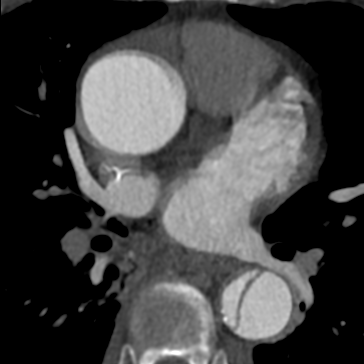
Transverse CT angiogram image through the chest.
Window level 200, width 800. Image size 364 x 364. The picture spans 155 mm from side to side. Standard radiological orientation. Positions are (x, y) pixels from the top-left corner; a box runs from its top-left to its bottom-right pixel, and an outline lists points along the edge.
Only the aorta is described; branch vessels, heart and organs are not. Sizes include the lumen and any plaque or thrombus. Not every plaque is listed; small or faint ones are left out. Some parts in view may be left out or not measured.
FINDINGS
Ascending aorta outline (117, 51) (138, 51) (158, 57) (180, 76) (184, 85) (185, 111) (179, 129) (163, 145) (148, 153) (114, 154) (96, 146) (91, 141) (82, 115) (80, 91) (85, 73) (97, 60): dilated, about 45 mm across. Patent lumen: near 390 HU.
Descending aorta outline (251, 270) (273, 272) (286, 283) (291, 294) (288, 321) (276, 334) (264, 339) (240, 336) (222, 319) (224, 289) (240, 275): dissection, with two lumens, measuring 31 by 29 mm. True lumen: outline (246, 272) (253, 274) (240, 293) (237, 304) (239, 310) (230, 327) (226, 323) (229, 318) (222, 313) (222, 293) (233, 280), on the right side. False lumen: outline (264, 272) (273, 272) (286, 283) (291, 294) (291, 312) (286, 324) (273, 336) (248, 339) (237, 334) (232, 327) (235, 319) (240, 318) (238, 312) (254, 277), near 370 HU. Wall calcification: (225, 319), on the right posterior side.
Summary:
Dilatation of the ascending aorta. Dissection of the descending aorta. The ascending aorta is spared here and on the rest of the scan: Stanford type B. Aortic wall calcification.